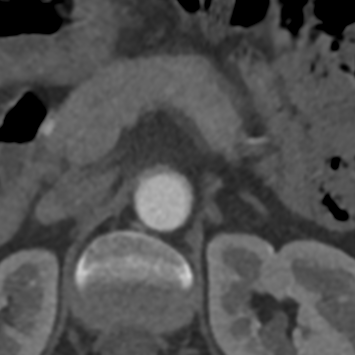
Transverse CT angiogram image through the abdomen.
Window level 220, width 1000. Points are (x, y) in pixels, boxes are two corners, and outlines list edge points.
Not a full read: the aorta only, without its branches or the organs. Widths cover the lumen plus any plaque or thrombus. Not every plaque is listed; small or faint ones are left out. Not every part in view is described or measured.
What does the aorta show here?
Abdominal aorta (138, 177)-(186, 229): not aneurysmal, dissected or narrowed.